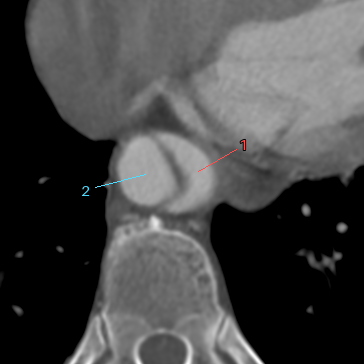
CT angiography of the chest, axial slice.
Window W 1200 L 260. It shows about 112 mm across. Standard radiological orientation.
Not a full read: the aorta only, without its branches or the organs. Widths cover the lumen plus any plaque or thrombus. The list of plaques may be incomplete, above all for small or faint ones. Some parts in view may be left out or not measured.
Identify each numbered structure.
1. False lumen of the descending thoracic aorta.
2. True lumen of the descending thoracic aorta.
Dissection of the descending thoracic aorta.